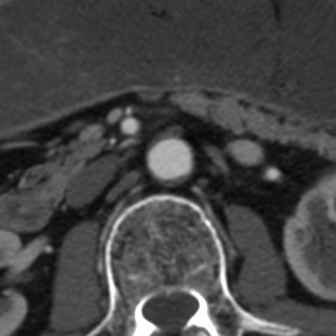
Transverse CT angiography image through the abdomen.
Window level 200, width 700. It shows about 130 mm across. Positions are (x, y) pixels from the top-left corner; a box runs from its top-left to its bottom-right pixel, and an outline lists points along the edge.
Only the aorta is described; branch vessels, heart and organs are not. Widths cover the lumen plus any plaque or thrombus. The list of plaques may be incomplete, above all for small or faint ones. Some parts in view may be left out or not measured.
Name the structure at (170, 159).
Lumen of the abdominal aorta.
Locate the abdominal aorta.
Outline (167, 139) (183, 142) (190, 153) (190, 169) (177, 183) (167, 183) (149, 166) (149, 152).
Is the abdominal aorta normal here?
No aneurysm, dissection or stenosis.
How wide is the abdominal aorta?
17 x 16 mm.
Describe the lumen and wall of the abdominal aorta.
Lumen: near 330 HU.